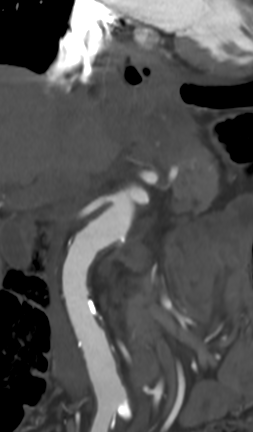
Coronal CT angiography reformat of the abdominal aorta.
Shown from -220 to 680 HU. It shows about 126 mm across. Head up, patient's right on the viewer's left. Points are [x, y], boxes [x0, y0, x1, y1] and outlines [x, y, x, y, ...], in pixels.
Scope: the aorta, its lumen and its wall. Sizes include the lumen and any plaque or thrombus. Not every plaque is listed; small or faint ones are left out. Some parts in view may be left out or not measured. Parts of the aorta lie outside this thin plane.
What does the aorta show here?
Abdominal aorta outline [127, 191, 133, 191, 135, 198, 124, 238, 99, 248, 85, 270, 85, 298, 92, 299, 104, 338, 115, 350, 111, 358, 121, 386, 121, 391, 96, 391, 88, 362, 77, 353, 84, 348, 76, 346, 64, 269, 68, 244]: no aneurysm, dissection or stenosis, only partly in this plane. Calcified plaque: [92, 308].